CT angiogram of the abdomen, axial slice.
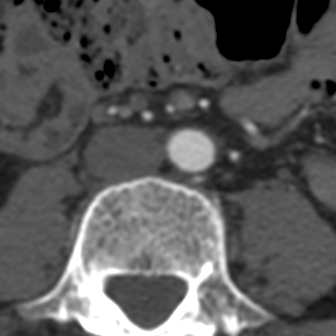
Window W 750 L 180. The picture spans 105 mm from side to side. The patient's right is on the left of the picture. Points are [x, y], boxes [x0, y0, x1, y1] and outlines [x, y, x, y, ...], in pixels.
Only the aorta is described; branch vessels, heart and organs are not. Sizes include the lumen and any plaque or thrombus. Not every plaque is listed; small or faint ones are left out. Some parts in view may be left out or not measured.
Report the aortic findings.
Abdominal aorta: outline [182, 131, 199, 131, 210, 142, 212, 160, 205, 167, 184, 169, 170, 157, 170, 141]
- finding: not aneurysmal, dissected or narrowed
- size: about 13 mm across
- contrast-filled lumen: near 350 HU